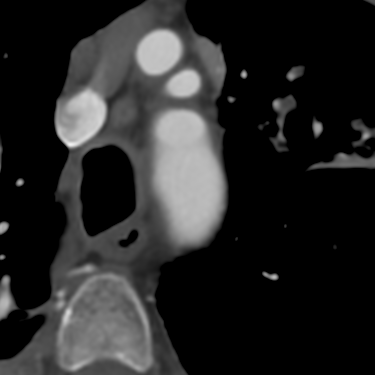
Axial CT angiogram image of the upper chest.
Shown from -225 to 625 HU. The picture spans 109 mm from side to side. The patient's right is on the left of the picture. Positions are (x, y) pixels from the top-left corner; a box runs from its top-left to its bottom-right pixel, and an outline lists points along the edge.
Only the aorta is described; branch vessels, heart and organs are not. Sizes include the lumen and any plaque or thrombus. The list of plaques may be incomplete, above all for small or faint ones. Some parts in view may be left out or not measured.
Findings:
Aortic arch (156, 110)-(221, 240): no aneurysm, dissection or stenosis, cut lengthwise, about 19 mm wide.
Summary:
No aneurysm, dissection or stenosis here.